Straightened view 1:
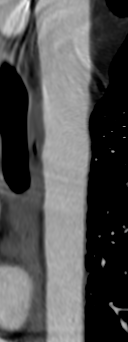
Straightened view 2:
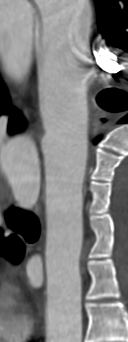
CT angiogram: the aorta straightened along its center line, two perpendicular views.
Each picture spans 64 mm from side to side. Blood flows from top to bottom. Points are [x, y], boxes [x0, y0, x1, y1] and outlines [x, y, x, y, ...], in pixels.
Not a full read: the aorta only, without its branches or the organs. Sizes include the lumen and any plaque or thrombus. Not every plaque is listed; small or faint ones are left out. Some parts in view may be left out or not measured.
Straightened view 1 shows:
Aorta from the ascending part to the descending thoracic part: outline [38, 0, 88, 0, 89, 6, 88, 49, 91, 65, 87, 83, 88, 160, 83, 207, 82, 341, 46, 341, 47, 262, 44, 253, 46, 190, 42, 160, 45, 131, 35, 13]
- finding: no aneurysm, dissection or stenosis
- size: up to about 26 mm wide on this picture
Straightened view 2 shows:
Aorta from the ascending part to the descending thoracic part: outline [34, 0, 88, 0, 91, 13, 88, 48, 90, 63, 97, 76, 86, 92, 87, 156, 81, 190, 81, 230, 85, 248, 80, 287, 81, 341, 46, 341, 47, 214, 44, 154, 41, 151, 45, 129, 39, 110, 36, 48, 31, 37]
- finding: single lumen, without aneurysm or stenosis
- size: up to about 29 mm wide on this picture
- non-calcified wall material: [82, 270]
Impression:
No aneurysm, dissection or stenosis here. Atherosclerosis, with non-calcified plaque or thrombus.